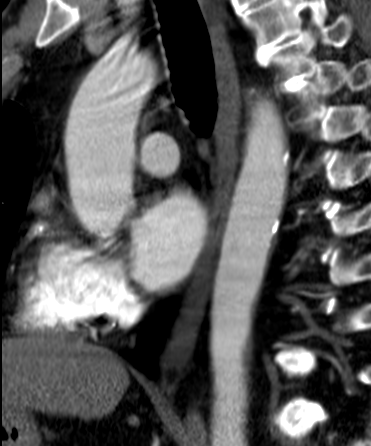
Oblique sagittal (candy-cane) CT angiogram reformat of the thoracic aorta.
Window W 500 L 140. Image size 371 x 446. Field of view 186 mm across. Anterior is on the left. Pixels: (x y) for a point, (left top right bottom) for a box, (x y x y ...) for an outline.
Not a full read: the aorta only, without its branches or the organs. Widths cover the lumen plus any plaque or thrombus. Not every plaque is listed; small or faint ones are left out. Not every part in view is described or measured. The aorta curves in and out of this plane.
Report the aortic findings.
Ascending aorta: (65 35 153 238)
- finding: not aneurysmal, dissected or narrowed
- size: up to about 34 mm wide on this picture
Aorta from the descending thoracic part to the diaphragm: outline (265 102 277 104 271 108 286 132 286 190 255 315 249 317 252 387 241 406 247 409 240 417 244 445 213 445 215 284 249 124)
- finding: no aneurysm, dissection or stenosis
- size: greatest width here about 25 mm
- non-calcified plaque or thrombus: (246 357), about 60 HU
- wall calcification: (274 229); (285 157)